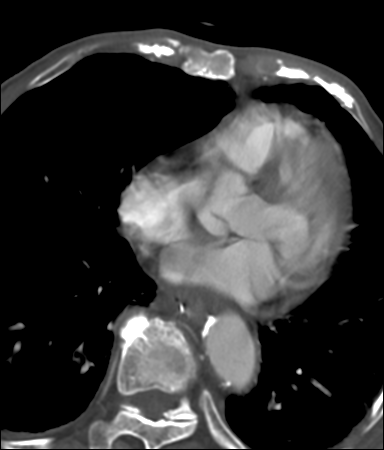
CT angiogram of the chest, axial slice.
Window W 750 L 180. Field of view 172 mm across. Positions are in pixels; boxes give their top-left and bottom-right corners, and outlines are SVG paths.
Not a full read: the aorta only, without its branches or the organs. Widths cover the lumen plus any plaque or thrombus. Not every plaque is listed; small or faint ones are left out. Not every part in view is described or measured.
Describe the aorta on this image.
Descending thoracic aorta x1=203 y1=315 x2=252 y2=384: single lumen, without aneurysm or stenosis, short axis about 20 mm (oblique cut). Contrast-filled lumen: about 260 HU. Calcified plaque: (x=210, y=321), on the right anterior side.